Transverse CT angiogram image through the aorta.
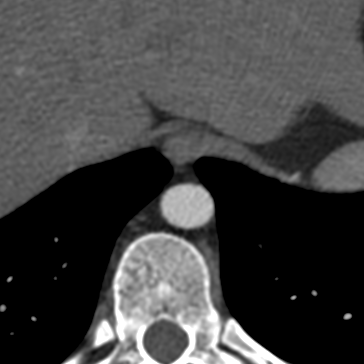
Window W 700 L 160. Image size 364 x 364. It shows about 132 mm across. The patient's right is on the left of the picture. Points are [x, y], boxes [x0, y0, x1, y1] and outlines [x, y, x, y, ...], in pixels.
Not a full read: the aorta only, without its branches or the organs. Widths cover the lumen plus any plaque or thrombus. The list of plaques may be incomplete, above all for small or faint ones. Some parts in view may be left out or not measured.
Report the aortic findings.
Aorta outline [177, 186, 198, 186, 208, 194, 211, 213, 200, 224, 181, 226, 164, 214, 164, 195]: unremarkable, measuring 18 by 15 mm.